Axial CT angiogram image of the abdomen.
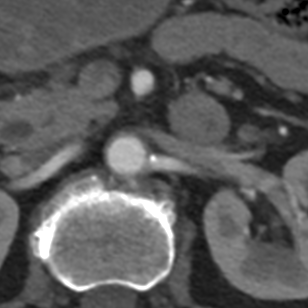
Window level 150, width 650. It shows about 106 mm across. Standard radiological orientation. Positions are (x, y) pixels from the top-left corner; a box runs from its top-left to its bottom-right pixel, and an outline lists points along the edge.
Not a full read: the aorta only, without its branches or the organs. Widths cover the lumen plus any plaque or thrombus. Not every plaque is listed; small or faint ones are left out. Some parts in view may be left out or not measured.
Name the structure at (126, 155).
Contrast-filled lumen of the abdominal aorta.
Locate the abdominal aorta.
(109, 138)-(145, 172).
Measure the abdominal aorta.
Measuring 13 by 12 mm.
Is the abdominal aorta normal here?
Single lumen, without aneurysm or stenosis.
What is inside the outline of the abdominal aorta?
Contrast-filled lumen: near 290 HU.